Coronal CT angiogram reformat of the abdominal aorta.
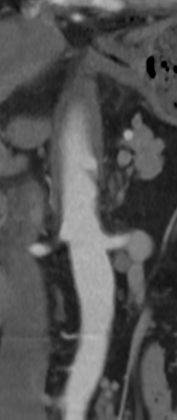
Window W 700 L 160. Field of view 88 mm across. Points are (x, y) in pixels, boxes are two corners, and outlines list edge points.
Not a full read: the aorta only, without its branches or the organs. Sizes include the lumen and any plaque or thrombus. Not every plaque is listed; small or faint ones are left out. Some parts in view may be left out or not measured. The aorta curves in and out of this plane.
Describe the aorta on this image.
Abdominal aorta outline (72, 130) (80, 131) (92, 158) (93, 167) (87, 172) (95, 189) (93, 214) (101, 234) (108, 239) (105, 254) (112, 276) (112, 311) (105, 330) (101, 369) (86, 400) (63, 399) (83, 333) (82, 301) (71, 243) (64, 236) (63, 225) (66, 145): not aneurysmal, dissected or narrowed, only partly in this plane.